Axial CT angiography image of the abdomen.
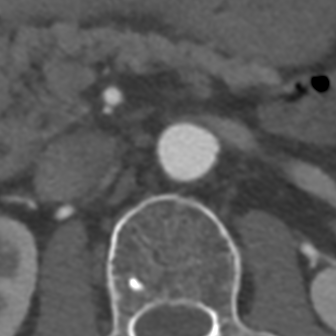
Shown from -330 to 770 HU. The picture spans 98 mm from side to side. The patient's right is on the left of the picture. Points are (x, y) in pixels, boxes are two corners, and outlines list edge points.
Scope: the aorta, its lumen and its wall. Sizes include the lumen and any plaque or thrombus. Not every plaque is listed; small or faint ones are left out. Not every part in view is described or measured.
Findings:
Abdominal aorta (158, 125)-(214, 179): single lumen, without aneurysm or stenosis, 17 x 16 mm.
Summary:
No aneurysm, dissection or stenosis here.